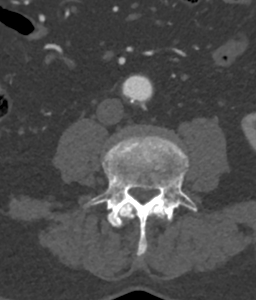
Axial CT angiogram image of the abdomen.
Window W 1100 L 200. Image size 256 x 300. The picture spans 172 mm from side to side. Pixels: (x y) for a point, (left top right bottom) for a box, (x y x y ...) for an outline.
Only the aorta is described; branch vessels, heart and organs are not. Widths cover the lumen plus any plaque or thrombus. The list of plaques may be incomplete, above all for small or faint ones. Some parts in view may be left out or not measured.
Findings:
Abdominal aorta (122 76 151 104): not aneurysmal, dissected or narrowed, diameter about 20 mm. Non-calcified plaque or thrombus: (127 99), on the right posterior side, near 40 HU.
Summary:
No aneurysm, dissection or stenosis here. Atherosclerosis, with non-calcified plaque or thrombus.